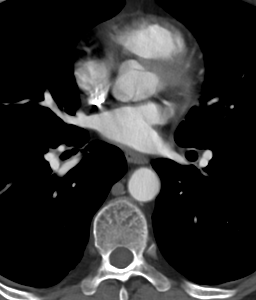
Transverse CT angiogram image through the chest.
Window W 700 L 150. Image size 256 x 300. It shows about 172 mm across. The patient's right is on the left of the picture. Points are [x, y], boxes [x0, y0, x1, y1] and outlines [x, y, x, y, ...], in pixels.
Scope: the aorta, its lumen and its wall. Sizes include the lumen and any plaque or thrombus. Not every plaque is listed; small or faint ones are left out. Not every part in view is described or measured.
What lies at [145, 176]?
Contrast-filled lumen of the descending aorta.
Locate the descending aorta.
Outline [140, 169, 150, 170, 157, 181, 157, 190, 146, 200, 135, 198, 129, 189, 129, 182, 132, 176].
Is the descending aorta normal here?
No aneurysm, dissection or stenosis.
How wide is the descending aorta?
22 x 19 mm.
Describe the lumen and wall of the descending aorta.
Contrast-filled lumen: about 330 HU.